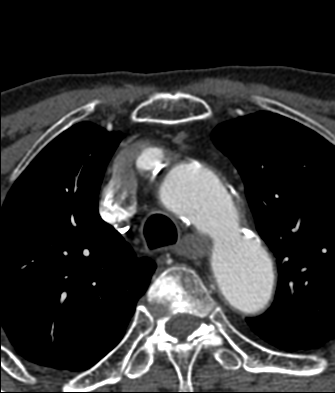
Axial CT angiogram image of the upper chest.
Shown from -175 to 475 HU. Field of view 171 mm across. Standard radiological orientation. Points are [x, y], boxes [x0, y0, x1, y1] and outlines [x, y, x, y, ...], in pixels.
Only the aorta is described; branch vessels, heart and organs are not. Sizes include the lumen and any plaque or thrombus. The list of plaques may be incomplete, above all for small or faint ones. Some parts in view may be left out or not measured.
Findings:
Aortic arch outline [190, 161, 199, 162, 223, 185, 230, 185, 235, 190, 232, 202, 240, 223, 258, 237, 270, 259, 273, 284, 268, 301, 257, 311, 241, 311, 225, 299, 211, 265, 214, 240, 194, 224, 186, 224, 161, 201, 160, 187, 165, 177, 176, 165]: not aneurysmal, dissected or narrowed, seen along its length, about 29 mm in width. Calcified plaque: [186, 220]; [246, 231].
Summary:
In the parts described, no aneurysm, dissection or stenosis here. Atherosclerosis, with calcified plaque.